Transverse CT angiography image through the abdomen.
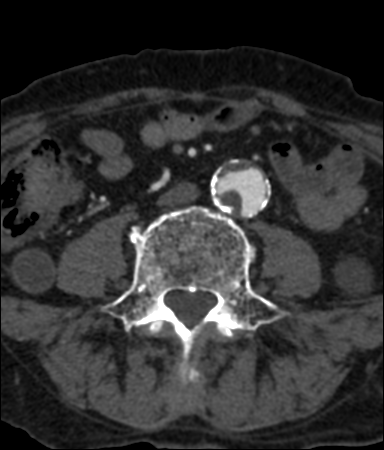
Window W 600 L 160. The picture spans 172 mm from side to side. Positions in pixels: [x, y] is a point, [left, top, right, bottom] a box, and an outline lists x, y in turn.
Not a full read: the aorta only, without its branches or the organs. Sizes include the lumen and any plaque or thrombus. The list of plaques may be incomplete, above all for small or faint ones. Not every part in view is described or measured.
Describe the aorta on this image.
Abdominal aorta [210, 159, 269, 218]: wider than usual, 27 x 26 mm. Contrast-filled lumen: outline [249, 168, 261, 174, 268, 190, 264, 193, 264, 199, 256, 204, 259, 210, 243, 216, 240, 194, 235, 189, 218, 194, 215, 184, 228, 173], near 300 HU. Non-calcified plaque or thrombus: outline [228, 191, 236, 191, 240, 196, 241, 218, 233, 218, 231, 213, 234, 209, 222, 201, 221, 195], on the right posterior side; outline [240, 160, 251, 162, 253, 167, 229, 171, 218, 177, 223, 164, 234, 165], on the anterior side. Calcified plaque: [214, 180], on the right side; [225, 209], along the right posterior wall; [263, 204], along the left posterior wall.